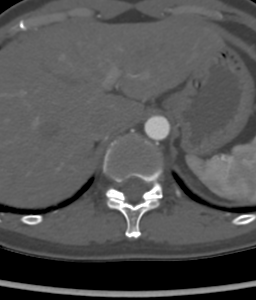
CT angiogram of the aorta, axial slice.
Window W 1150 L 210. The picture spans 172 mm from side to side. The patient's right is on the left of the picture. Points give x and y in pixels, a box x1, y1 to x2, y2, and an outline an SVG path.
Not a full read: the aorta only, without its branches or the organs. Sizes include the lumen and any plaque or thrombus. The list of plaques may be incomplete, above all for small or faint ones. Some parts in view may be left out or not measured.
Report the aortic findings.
Aorta: x1=145 y1=116 x2=169 y2=139
- finding: unremarkable
- size: about 16 mm across
- lumen: about 440 HU